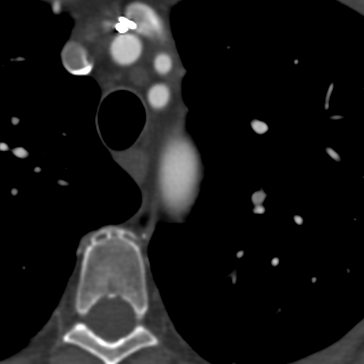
Axial CT image of the upper chest.
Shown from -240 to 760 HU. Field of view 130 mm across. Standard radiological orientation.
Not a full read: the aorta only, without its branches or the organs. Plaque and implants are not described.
Aortic parts shown: aortic arch.
Summary:
This is an arterial-phase CT angiogram. Attenuation in the aorta is near 430 HU. No aneurysm or dissection.